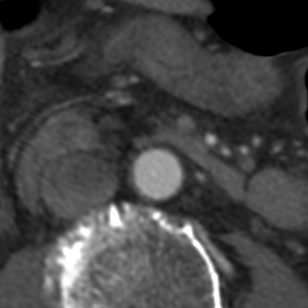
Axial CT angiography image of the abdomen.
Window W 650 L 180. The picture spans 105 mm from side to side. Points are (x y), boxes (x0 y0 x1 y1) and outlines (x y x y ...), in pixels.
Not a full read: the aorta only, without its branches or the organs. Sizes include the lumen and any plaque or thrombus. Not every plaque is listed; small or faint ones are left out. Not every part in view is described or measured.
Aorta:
Abdominal aorta (135 152 179 196): single lumen, without aneurysm or stenosis, about 16 mm across. Patent lumen: about 260 HU.
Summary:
No aneurysm, dissection or stenosis here.